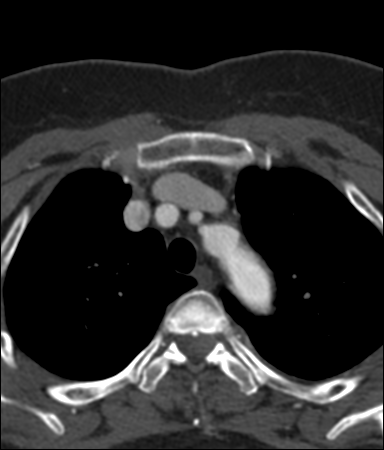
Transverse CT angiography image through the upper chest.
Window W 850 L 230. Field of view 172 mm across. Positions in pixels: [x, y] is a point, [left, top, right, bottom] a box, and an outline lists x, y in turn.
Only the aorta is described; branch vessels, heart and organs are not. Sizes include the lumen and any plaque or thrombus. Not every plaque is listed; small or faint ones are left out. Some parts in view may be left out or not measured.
FINDINGS
Aortic arch outline [225, 227, 232, 227, 239, 233, 239, 243, 254, 255, 269, 278, 269, 303, 265, 309, 250, 306, 233, 290, 233, 281, 216, 255, 216, 246]: single lumen, without aneurysm or stenosis, cut lengthwise, about 16 mm wide. Contrast-filled lumen: about 470 HU.
Conclusion:
No aneurysm, dissection or stenosis here.